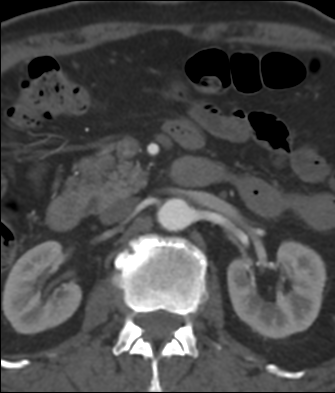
Axial CT angiography image of the aorta.
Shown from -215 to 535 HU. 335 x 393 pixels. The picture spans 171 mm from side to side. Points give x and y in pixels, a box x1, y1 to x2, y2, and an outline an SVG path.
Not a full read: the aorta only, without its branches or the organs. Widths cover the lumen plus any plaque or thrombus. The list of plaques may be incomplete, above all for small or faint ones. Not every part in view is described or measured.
Aorta:
Aorta outline M173 198L182 199L195 211L194 219L179 230H168L157 219V212L160 208Z: no aneurysm, dissection or stenosis, 19 x 16 mm.
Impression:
No aneurysm, dissection or stenosis here.